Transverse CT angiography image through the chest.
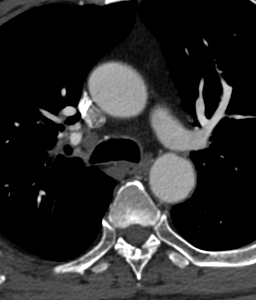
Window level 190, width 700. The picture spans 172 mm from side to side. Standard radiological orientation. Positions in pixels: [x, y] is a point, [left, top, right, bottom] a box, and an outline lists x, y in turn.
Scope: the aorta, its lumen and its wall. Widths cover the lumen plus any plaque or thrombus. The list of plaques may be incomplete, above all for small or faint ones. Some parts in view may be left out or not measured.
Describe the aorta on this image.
Ascending aorta: [89, 62, 145, 116]
- finding: borderline calibre; not dissected or narrowed
- size: about 38 mm across
Descending thoracic aorta: [150, 154, 193, 201]
- finding: mild dilatation
- size: 32 x 30 mm
- contrast-filled lumen: about 280 HU